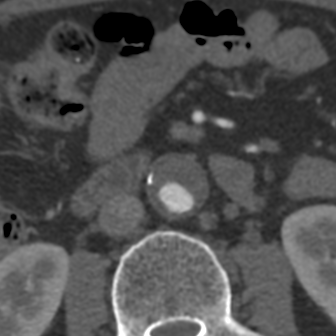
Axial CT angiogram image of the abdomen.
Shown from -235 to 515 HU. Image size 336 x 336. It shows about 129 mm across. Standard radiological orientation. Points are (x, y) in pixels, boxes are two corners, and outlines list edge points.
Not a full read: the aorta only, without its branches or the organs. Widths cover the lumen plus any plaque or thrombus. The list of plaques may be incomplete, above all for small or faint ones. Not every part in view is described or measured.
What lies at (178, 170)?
Non-calcified wall material in the abdominal aorta.
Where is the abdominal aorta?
(146, 154)-(206, 216).
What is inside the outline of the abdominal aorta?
Contrast-filled lumen: outline (165, 184) (183, 187) (192, 196) (190, 209) (171, 211) (160, 198) (160, 189), on the posterior side, 25% of the cross-section. Non-calcified wall material: (178, 170), nearly circumferential, near 30 HU. Wall calcification: (149, 180), along the right wall.
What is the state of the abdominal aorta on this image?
Luminal narrowing.
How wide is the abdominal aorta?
About 24 mm across.